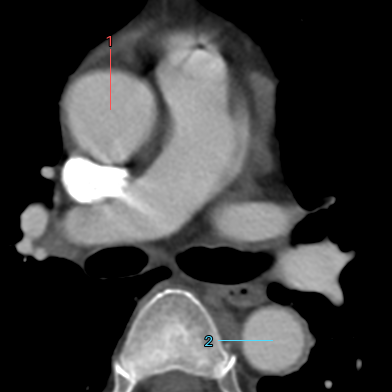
CT angiogram of the chest, axial slice.
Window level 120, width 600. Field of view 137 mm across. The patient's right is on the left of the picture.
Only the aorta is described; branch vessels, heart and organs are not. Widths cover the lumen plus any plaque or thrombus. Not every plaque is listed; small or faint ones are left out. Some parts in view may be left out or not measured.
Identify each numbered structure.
1. Patent lumen of the proximal ascending aorta.
2. Patent lumen of the descending aorta.
No aneurysm, dissection or stenosis here.